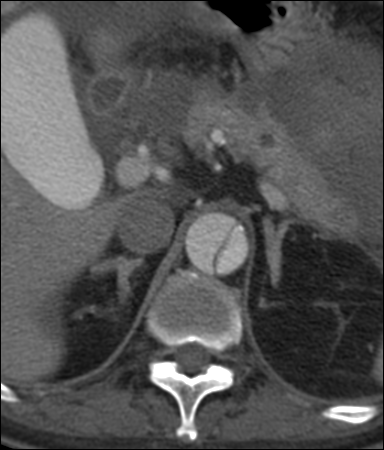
Axial CT angiogram image of the aorta.
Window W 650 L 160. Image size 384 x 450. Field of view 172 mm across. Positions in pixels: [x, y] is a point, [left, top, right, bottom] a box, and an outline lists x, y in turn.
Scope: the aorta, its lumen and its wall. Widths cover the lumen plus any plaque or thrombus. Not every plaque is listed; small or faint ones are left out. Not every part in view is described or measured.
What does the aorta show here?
Aorta [186, 213, 246, 273]: dissection, with two lumens, measuring 28 by 27 mm. True lumen: outline [236, 226, 242, 229, 245, 237, 245, 257, 233, 269, 219, 273, 216, 264, 226, 248, 228, 236], on the left posterior side. False lumen: outline [209, 213, 232, 218, 234, 225, 226, 232, 227, 236, 212, 255, 212, 272, 204, 272, 196, 267, 189, 257, 186, 237, 189, 228], on the right anterior side, about 220 HU.